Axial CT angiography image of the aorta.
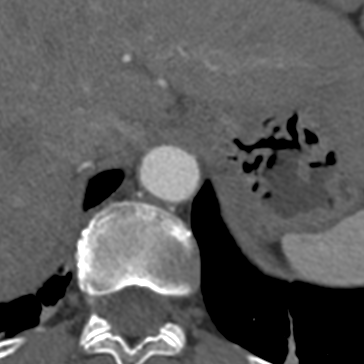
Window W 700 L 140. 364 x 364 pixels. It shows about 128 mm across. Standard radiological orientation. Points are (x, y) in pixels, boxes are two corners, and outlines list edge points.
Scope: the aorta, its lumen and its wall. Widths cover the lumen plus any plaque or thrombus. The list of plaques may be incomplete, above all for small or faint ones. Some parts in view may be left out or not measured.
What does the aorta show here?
Aorta (139, 145)-(199, 201): not aneurysmal, dissected or narrowed, about 21 mm across.